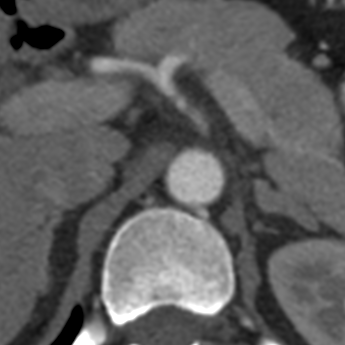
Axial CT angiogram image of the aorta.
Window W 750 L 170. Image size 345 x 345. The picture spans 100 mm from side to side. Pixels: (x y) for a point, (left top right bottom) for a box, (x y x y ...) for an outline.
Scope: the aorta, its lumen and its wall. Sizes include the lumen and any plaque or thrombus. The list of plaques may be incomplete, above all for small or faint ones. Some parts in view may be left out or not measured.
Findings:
Aorta (170 153 220 201): normal, measuring 15 by 14 mm.
Conclusion:
Normal aorta here.